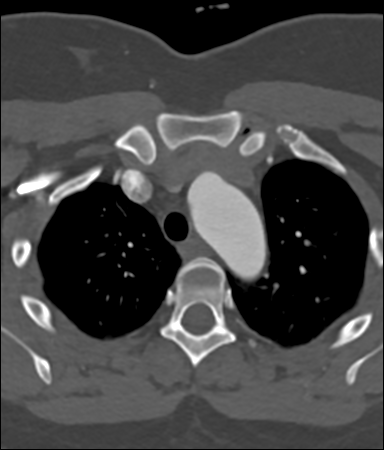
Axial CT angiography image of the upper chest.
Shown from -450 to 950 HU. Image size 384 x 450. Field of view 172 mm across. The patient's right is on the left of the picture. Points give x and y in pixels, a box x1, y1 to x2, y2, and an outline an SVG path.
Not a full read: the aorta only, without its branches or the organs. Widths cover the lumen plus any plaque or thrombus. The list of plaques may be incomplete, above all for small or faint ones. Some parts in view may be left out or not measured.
Findings:
Aortic arch x1=189 y1=174 x2=263 y2=275: unremarkable, cut lengthwise, about 26 mm wide.
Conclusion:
Normal aorta here.